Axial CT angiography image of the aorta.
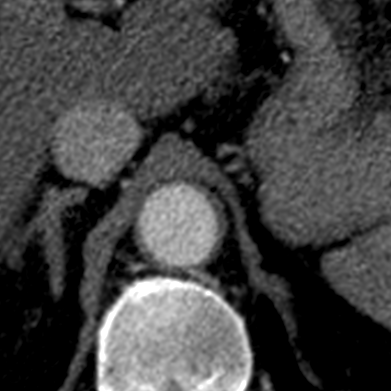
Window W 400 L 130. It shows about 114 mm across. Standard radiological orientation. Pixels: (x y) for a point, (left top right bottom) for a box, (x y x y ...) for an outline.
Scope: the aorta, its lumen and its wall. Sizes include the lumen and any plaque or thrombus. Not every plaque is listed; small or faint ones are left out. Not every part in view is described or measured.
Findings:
Aorta outline (171 183 201 185 225 212 225 234 220 244 190 267 158 263 138 239 138 216 143 204 153 192): not aneurysmal, dissected or narrowed, 26 x 25 mm. Non-calcified plaque or thrombus: outline (207 191 225 212 225 234 221 238 216 235 217 216 207 204), along the left wall.
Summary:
No aneurysm, dissection or stenosis here. Atherosclerosis, with non-calcified plaque or thrombus.